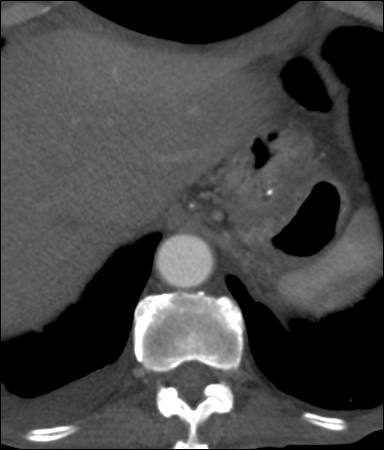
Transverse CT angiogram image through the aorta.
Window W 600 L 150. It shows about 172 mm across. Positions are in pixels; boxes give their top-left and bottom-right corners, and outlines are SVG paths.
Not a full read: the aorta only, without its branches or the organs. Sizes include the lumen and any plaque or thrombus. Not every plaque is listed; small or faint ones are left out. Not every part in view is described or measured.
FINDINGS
Aorta x1=158 y1=236 x2=210 y2=287: single lumen, without aneurysm or stenosis, diameter about 24 mm.
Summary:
No aneurysm, dissection or stenosis here.